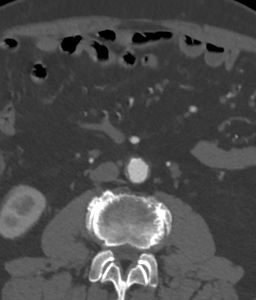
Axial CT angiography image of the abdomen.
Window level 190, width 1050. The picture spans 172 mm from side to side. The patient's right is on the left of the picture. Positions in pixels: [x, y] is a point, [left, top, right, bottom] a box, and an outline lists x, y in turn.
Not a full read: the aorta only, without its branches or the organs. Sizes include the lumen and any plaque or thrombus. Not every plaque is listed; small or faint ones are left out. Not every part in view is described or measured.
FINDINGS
Abdominal aorta outline [131, 157, 145, 159, 149, 162, 150, 175, 146, 180, 130, 181, 126, 178, 125, 168]: no aneurysm, dissection or stenosis, about 18 mm across. Contrast-filled lumen: [138, 170]. Calcified plaque: [133, 160], on the right anterior side.
IMPRESSION
No aneurysm, dissection or stenosis here. Atherosclerosis, with aortic wall calcification.